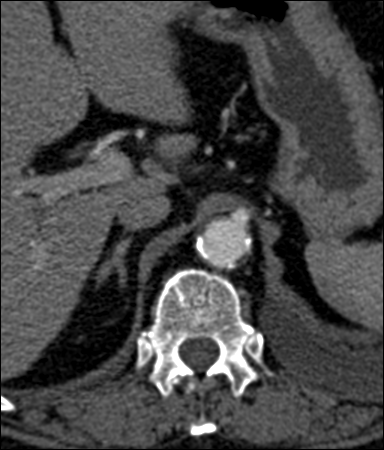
Transverse CT angiography image through the aorta.
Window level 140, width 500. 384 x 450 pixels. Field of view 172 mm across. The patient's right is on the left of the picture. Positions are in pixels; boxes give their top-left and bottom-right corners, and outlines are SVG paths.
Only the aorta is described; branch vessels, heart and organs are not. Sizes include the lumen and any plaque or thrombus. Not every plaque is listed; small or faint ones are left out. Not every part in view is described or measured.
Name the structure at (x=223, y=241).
Lumen of the aorta.
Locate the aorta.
x1=197 y1=219 x2=249 y2=267.
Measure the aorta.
Measuring 24 by 21 mm.
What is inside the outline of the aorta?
Lumen: about 220 HU. Wall calcification: (x=199, y=244), on the right side; (x=230, y=265), on the posterior side; (x=247, y=241), on the left side.
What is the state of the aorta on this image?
Not aneurysmal, dissected or narrowed.